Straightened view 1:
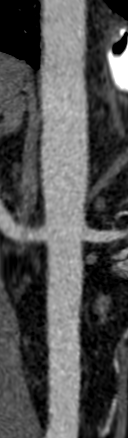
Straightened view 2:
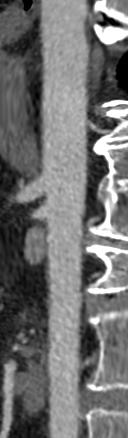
CT angiogram: the aorta straightened along its center line, two perpendicular views.
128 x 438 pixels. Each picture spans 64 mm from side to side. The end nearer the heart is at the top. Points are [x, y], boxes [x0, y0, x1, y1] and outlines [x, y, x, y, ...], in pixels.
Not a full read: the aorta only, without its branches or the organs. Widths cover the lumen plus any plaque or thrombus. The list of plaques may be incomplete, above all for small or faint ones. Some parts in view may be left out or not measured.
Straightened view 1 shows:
Aorta from the descending thoracic part to the abdominal part [42, 0, 88, 437]: single lumen, without aneurysm or stenosis, greatest width here about 22 mm.
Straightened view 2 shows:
Aorta from the descending thoracic part to the abdominal part [41, 0, 87, 437]: no aneurysm, dissection or stenosis, up to about 20 mm wide on this picture.
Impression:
No aneurysm, dissection or stenosis here.